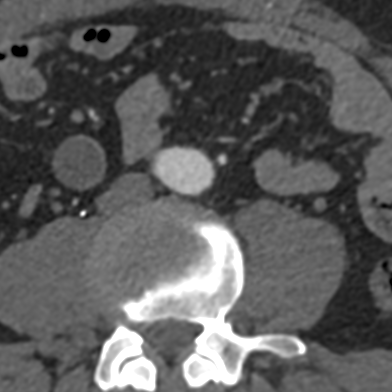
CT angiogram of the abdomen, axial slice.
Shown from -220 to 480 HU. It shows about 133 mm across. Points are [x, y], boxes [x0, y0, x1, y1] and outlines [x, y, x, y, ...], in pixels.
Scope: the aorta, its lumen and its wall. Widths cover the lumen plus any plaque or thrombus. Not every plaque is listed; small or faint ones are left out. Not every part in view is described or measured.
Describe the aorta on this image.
[{"segment": "abdominal aorta", "location": "outline [172, 148, 195, 150, 210, 163, 210, 182, 197, 193, 177, 191, 155, 173, 159, 155]", "finding": "single lumen, without aneurysm or stenosis", "size": "about 15 mm wide, cut at a slant", "contrast-filled lumen": "about 260 HU"}]